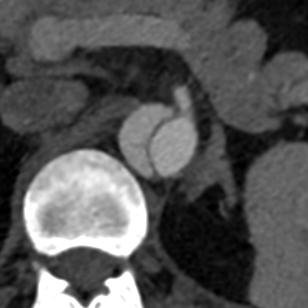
CT angiography of the aorta, axial slice.
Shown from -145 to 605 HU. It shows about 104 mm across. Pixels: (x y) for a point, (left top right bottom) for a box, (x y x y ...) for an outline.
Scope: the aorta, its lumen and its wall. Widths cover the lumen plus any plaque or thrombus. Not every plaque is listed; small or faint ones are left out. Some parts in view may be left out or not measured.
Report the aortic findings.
Aorta: outline (143 105 161 105 171 111 185 111 190 116 196 134 194 151 174 173 141 173 127 159 119 143 125 121)
- finding: dissection, with two lumens
- size: measuring 26 by 23 mm
- true lumen: outline (184 113 190 116 194 126 194 151 178 171 159 173 149 151 151 139 167 121), on the left side
- false lumen: outline (143 105 161 105 171 111 154 125 142 147 151 173 141 173 127 159 120 144 125 121), along the right wall, about 270 HU